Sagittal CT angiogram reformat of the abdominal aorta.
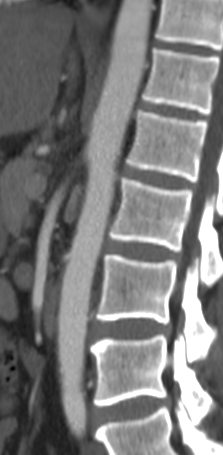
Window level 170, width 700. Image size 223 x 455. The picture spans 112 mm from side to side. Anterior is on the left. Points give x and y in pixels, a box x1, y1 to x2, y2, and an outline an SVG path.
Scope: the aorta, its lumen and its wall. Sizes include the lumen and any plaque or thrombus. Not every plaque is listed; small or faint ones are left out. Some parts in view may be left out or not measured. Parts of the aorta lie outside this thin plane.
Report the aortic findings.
Aorta from the descending thoracic part to the abdominal part: outline M124 0H150L145 66L113 165L115 196L88 296L84 411H65L55 371L61 266L83 209L80 203L89 178L92 122L111 65Z
- finding: no aneurysm, dissection or stenosis
- size: cut off-center by this plane